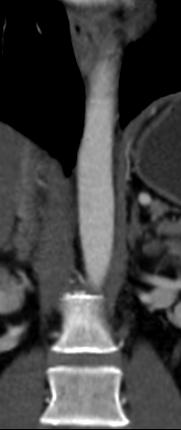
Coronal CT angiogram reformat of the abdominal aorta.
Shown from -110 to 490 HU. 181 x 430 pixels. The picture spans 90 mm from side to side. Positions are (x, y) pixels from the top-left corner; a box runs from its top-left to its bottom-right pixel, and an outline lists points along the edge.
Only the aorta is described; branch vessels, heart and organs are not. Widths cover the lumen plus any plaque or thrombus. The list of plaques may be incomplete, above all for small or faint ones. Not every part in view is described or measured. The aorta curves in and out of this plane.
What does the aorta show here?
Aorta from the descending thoracic part to the abdominal part (78, 70)-(113, 287): normal, up to about 16 mm wide on this picture.